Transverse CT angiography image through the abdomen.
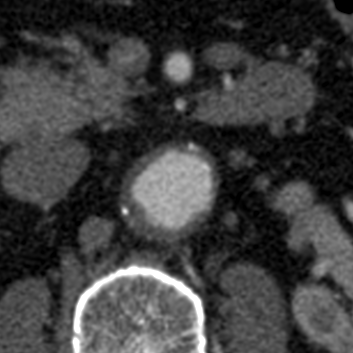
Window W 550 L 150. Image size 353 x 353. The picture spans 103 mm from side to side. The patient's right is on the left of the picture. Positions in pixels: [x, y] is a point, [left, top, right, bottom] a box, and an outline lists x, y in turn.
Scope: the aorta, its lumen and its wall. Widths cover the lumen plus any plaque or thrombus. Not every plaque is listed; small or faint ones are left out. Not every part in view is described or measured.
Aorta:
Abdominal aorta [126, 152, 215, 234]: mildly dilated, measuring 28 by 24 mm. Patent lumen: outline [166, 152, 197, 155, 211, 176, 208, 209, 198, 211, 177, 230, 152, 225, 131, 192, 136, 178], about 230 HU. Non-calcified plaque or thrombus: [138, 213], on the right posterior side.
Conclusion:
Mild dilatation of the abdominal aorta. Non-calcified plaque or thrombus.